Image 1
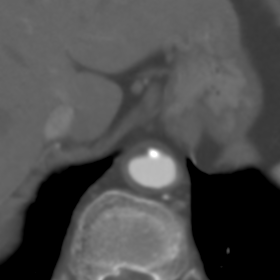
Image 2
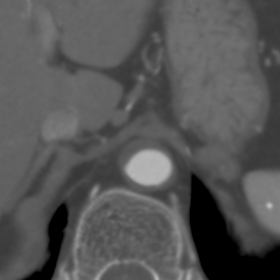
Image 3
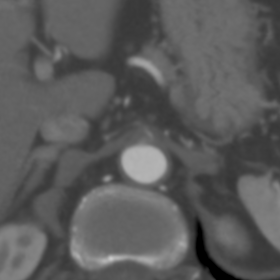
Axial CT angiography series of the aorta from top to bottom.
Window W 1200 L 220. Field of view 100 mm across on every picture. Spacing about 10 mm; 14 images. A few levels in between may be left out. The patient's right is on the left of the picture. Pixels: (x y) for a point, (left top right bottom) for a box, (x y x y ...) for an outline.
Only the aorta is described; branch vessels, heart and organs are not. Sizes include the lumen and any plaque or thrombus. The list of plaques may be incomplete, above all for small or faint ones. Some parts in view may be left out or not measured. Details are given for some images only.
Image 2. Aorta (119 138 177 190): not aneurysmal, dissected or narrowed, 22 x 18 mm. Lumen: (149 167). Non-calcified wall material: (133 147), along the right anterior wall; (168 182), on the left posterior side.
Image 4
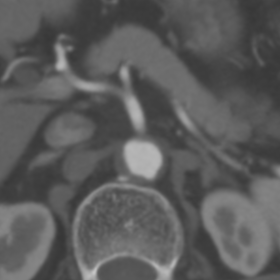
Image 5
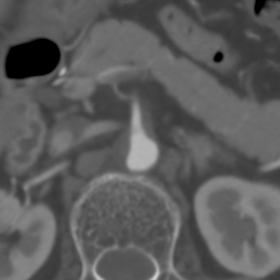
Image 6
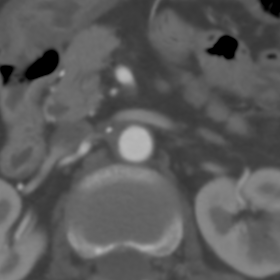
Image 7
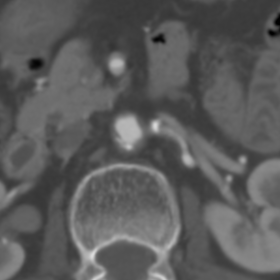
Image 5. Abdominal aorta (116 125 160 171): single lumen, without aneurysm or stenosis, measuring 17 by 16 mm. Lumen: (143 153). Non-calcified wall material: (123 144), along the right wall; (150 131), on the left anterior side.
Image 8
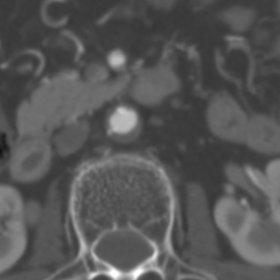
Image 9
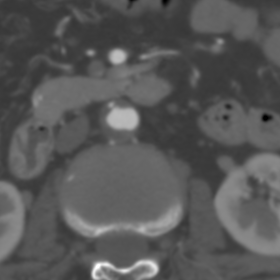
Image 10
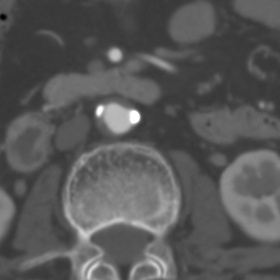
Image 9. Abdominal aorta (101 99 137 141): thickened wall, lumen only mildly narrowed, measuring 16 by 13 mm. Lumen: (126 118), taking 45% of the vessel's area. Non-calcified wall material: (105 110), on the right anterior side; (118 136), on the posterior side.
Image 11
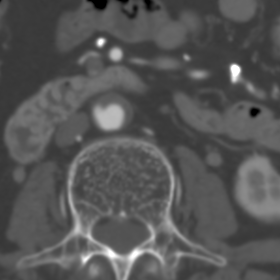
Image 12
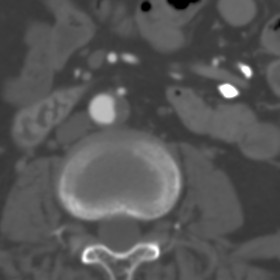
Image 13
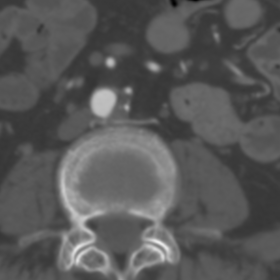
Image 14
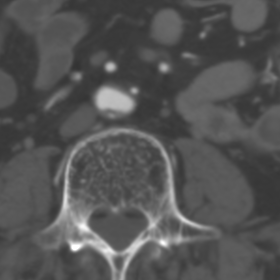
Image 11. Abdominal aorta (93 93 131 130): thickened wall, lumen only mildly narrowed, measuring 14 by 14 mm. Lumen: (110 117), taking 50% of the vessel's area. Non-calcified wall material: (106 99), on the right anterior side.
Conclusion:
Stenosis of the abdominal aorta, seen on image 8. Wall thickening (plaque or thrombus) of the abdominal aorta, seen from images 9 to 13. Calcified and non-calcified wall material.